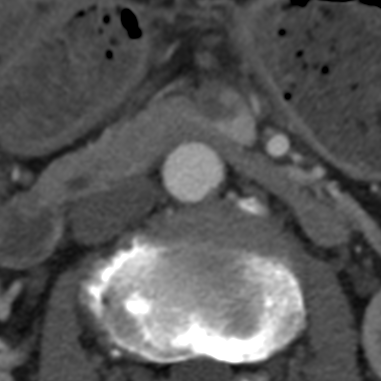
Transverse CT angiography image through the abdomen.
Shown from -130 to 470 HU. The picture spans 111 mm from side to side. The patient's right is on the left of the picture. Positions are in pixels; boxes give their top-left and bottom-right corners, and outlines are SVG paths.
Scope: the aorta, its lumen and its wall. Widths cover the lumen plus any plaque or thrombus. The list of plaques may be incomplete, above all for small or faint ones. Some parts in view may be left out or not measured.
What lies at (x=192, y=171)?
Contrast-filled lumen of the abdominal aorta.
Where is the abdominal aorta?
x1=165 y1=144 x2=220 y2=198.
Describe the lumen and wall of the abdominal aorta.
Contrast-filled lumen: about 240 HU.
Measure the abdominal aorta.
About 16 mm across.
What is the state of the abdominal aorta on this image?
Single lumen, without aneurysm or stenosis.